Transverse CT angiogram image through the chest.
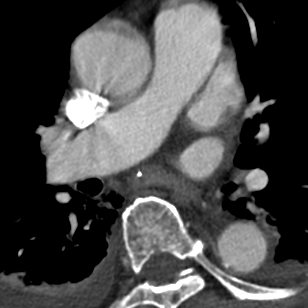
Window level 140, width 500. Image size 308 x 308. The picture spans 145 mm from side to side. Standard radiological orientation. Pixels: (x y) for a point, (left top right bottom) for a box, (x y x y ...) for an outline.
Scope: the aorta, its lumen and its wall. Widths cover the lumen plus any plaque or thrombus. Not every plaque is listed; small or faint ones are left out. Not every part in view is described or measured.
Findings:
Ascending aorta (73 31 149 94): no aneurysm, dissection or stenosis, short axis about 29 mm (oblique cut). Lumen: about 210 HU.
Descending aorta (220 225 264 270): no aneurysm, dissection or stenosis, measuring 22 by 21 mm. Lumen: about 200 HU.
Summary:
No aneurysm, dissection or stenosis here.